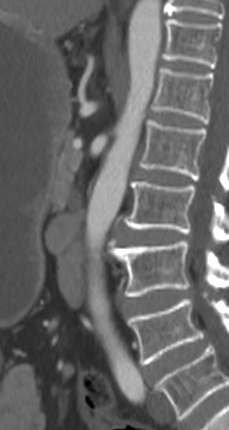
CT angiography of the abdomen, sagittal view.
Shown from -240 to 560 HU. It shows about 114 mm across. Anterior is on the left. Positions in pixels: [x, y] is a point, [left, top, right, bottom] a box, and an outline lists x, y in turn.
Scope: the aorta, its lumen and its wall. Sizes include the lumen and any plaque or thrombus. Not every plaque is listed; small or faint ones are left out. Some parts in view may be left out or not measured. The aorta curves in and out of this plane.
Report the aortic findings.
[{"segment": "aorta from the descending thoracic part to the abdominal part", "location": "outline [143, 0, 158, 0, 159, 42, 152, 65, 151, 88, 140, 112, 132, 153, 125, 165, 123, 192, 98, 248, 93, 248, 89, 235, 90, 205, 110, 152, 119, 138, 118, 132, 131, 96, 130, 27]", "finding": "not aneurysmal, dissected or narrowed", "size": "greatest width here about 14 mm"}]